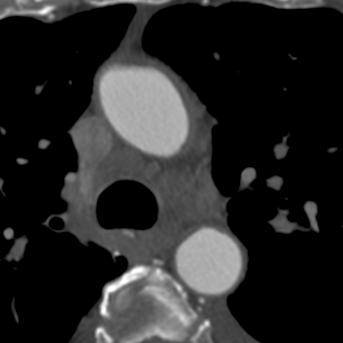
CT angiography of the chest, axial slice.
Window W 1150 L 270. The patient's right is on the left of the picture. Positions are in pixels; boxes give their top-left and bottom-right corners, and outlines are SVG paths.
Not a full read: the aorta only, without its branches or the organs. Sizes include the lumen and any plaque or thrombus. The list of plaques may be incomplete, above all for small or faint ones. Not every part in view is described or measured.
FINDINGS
Ascending aorta x1=97 y1=64 x2=188 y2=157: no aneurysm, dissection or stenosis. Lumen: about 470 HU.
Descending thoracic aorta x1=175 y1=227 x2=241 y2=295: single lumen, without aneurysm or stenosis. Lumen: about 470 HU.
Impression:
No aneurysm, dissection or stenosis here.